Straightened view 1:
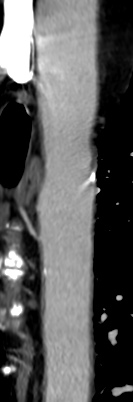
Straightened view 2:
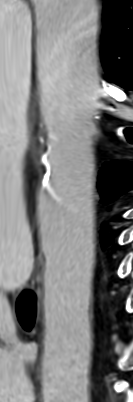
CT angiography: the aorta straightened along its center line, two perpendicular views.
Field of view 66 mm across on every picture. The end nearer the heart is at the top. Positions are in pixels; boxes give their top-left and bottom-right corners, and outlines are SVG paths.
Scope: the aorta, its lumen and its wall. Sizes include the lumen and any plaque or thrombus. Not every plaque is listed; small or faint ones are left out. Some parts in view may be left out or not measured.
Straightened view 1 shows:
Aorta from the ascending part to the descending thoracic part: x1=32 y1=0 x2=101 y2=401
- finding: not aneurysmal, dissected or narrowed
- size: up to about 30 mm wide on this picture
- non-calcified wall material: (x=42, y=311); outline M90 267L94 268L92 334L96 358L92 373L91 395L94 398L86 401L89 394L87 306Z; outline M94 121L97 124L93 131V146L101 166H97L92 171L89 169L91 151L86 140L88 129Z
- wall calcification: (x=92, y=177)
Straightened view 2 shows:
Aorta from the ascending part to the descending thoracic part: x1=33 y1=0 x2=101 y2=401
- finding: single lumen, without aneurysm or stenosis
- size: greatest width here about 30 mm
- non-calcified wall material: (x=42, y=262); (x=89, y=311)
- wall calcification: (x=46, y=177)
Conclusion:
No aneurysm, dissection or stenosis here. Atherosclerosis, with calcified and non-calcified wall material.